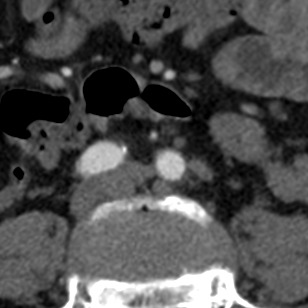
CT angiography of the lower abdomen, axial slice.
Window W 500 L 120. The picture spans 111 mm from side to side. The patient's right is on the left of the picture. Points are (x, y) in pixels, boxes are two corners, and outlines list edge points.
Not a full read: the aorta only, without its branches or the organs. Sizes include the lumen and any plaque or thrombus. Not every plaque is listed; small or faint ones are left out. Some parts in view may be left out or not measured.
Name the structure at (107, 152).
Contrast-filled lumen of the right iliac artery.
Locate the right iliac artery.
(107, 152).
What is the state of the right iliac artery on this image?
No dissection or stenosis seen.
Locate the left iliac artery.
(170, 163).
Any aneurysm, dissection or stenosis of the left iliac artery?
No dissection or stenosis seen.